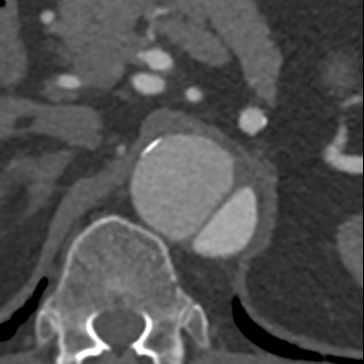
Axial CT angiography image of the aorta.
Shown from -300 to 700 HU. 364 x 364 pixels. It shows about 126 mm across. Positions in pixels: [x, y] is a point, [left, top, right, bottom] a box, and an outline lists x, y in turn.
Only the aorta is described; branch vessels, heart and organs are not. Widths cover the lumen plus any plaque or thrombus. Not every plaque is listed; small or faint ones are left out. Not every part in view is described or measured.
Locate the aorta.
Outline [167, 135, 197, 135, 210, 139, 249, 166, 257, 182, 257, 222, 251, 238, 241, 250, 227, 256, 206, 256, 185, 238, 171, 238, 157, 230, 138, 211, 132, 194, 138, 156, 153, 139].
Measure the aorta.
Measuring 49 by 37 mm.
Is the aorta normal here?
Dissected, with a true and a false lumen.
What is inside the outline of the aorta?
True lumen: [231, 228], along the left posterior wall. False lumen: outline [167, 135, 197, 135, 210, 139, 232, 159, 230, 189, 210, 211, 212, 216, 185, 238, 171, 238, 150, 225, 138, 211, 132, 194, 136, 166, 164, 144], along the right anterior wall, about 230 HU. Non-calcified plaque or thrombus: outline [235, 156, 249, 166, 257, 182, 256, 188, 232, 188], on the left side. Wall calcification: [150, 147], on the right anterior side.